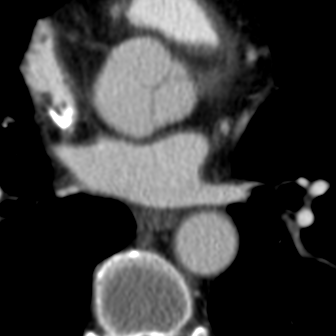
Transverse CT angiogram image through the chest.
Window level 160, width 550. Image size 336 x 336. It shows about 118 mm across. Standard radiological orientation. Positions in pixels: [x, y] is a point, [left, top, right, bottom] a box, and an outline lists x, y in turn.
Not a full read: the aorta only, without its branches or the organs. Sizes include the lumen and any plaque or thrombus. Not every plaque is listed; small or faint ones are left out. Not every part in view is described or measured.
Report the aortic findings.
Proximal ascending aorta: [94, 40, 194, 136]
- finding: no aneurysm, dissection or stenosis
- size: about 34 mm across
Descending aorta: [176, 213, 234, 273]
- finding: normal
- size: about 21 mm across